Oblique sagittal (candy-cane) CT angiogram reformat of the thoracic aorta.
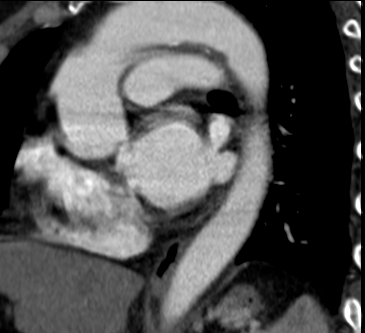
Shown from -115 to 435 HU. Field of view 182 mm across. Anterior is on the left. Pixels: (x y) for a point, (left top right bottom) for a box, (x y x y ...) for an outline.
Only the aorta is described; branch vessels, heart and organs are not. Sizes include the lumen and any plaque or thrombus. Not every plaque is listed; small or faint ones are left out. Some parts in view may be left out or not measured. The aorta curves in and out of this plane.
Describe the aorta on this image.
Aorta from the ascending part to the descending thoracic part: outline (122 1 222 5 251 30 262 48 267 78 260 104 253 99 258 96 216 54 206 51 209 45 203 41 151 43 126 55 116 80 115 94 128 139 67 141 52 85 67 58 82 54 109 15 126 3)
- finding: not aneurysmal, dissected or narrowed
- size: greatest width here about 30 mm
- non-calcified plaque or thrombus: (223 58), near 50 HU
Aorta from the descending thoracic part to the diaphragm: outline (258 121 258 129 265 134 262 141 267 151 267 176 262 181 265 185 251 226 226 264 191 300 184 313 173 321 164 315 164 301 173 277 199 233 226 204 245 160 246 143 253 128 258 128)
- finding: single lumen, without aneurysm or stenosis
- size: up to about 19 mm wide on this picture